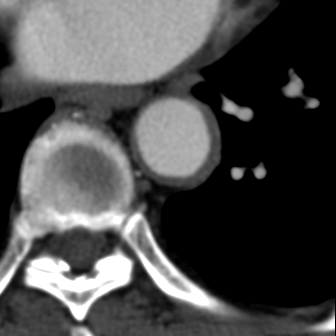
Axial CT angiogram image of the chest.
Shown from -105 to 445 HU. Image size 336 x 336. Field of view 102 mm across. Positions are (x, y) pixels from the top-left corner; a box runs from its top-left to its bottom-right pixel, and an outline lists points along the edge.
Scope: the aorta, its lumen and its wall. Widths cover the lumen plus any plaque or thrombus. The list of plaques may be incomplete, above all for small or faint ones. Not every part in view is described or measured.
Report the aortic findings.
Descending aorta (132, 95)-(221, 185): single lumen, without aneurysm or stenosis, 28 x 27 mm. Patent lumen: outline (169, 98) (193, 104) (201, 112) (210, 136) (205, 160) (189, 176) (159, 174) (145, 162) (138, 149) (136, 125) (140, 116) (152, 104). Non-calcified wall material: (216, 135), on the left side.